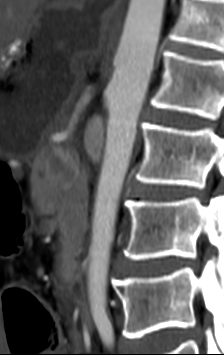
Sagittal CT angiography reformat of the abdominal aorta.
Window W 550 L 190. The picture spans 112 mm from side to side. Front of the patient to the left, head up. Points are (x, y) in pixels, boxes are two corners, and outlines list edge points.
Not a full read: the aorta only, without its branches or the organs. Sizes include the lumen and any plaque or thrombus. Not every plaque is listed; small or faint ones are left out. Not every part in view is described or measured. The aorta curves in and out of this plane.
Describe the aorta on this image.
Aorta from the descending thoracic part to the abdominal part outline (131, 0) (164, 1) (153, 64) (135, 121) (135, 132) (127, 167) (115, 204) (111, 229) (113, 236) (109, 243) (103, 289) (105, 312) (110, 324) (96, 324) (90, 297) (90, 253) (94, 233) (92, 226) (107, 144) (110, 90) (115, 69) (115, 56): not aneurysmal, dissected or narrowed, greatest width here about 19 mm.